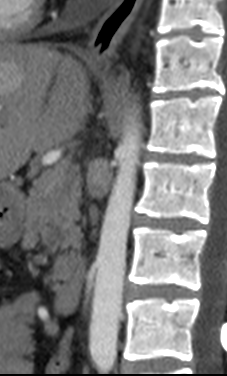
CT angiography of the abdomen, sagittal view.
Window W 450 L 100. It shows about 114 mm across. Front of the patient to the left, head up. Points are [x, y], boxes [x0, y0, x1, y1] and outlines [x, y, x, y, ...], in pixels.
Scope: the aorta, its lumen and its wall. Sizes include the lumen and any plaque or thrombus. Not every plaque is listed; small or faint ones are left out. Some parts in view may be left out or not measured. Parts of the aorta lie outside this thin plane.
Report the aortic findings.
Abdominal aorta outline [128, 128, 135, 128, 139, 135, 138, 154, 132, 174, 134, 176, 132, 202, 124, 241, 121, 314, 117, 322, 113, 362, 96, 362, 90, 351, 90, 324, 96, 289, 94, 286, 97, 279, 96, 263, 106, 211, 120, 171, 116, 150, 124, 143, 125, 130]: normal, up to about 14 mm wide on this picture.